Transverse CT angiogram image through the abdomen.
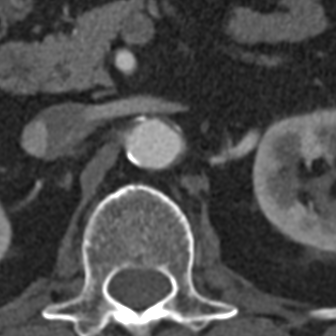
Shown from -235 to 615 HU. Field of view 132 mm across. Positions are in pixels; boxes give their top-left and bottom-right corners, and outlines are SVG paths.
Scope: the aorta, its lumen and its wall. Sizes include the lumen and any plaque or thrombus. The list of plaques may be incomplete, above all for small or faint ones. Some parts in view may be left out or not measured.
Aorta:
Abdominal aorta x1=126 y1=118 x2=181 y2=168: no aneurysm, dissection or stenosis, diameter about 21 mm. Lumen: about 320 HU. Calcified plaque: (x=130, y=156), on the right posterior side.
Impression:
No aneurysm, dissection or stenosis here. Atherosclerosis, with calcified plaque.